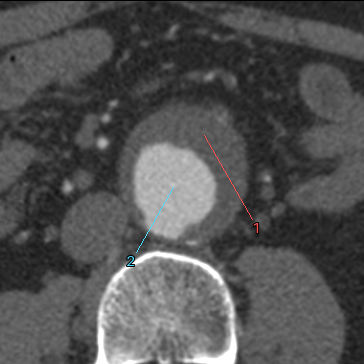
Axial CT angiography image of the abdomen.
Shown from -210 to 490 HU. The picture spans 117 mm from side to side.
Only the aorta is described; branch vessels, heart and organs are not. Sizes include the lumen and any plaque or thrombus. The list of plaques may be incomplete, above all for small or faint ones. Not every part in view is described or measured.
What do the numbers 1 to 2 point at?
1. Non-calcified wall material in the abdominal aorta.
2. Contrast-filled lumen of the abdominal aorta.
Aneurysm of the abdominal aorta. Non-calcified plaque or thrombus.